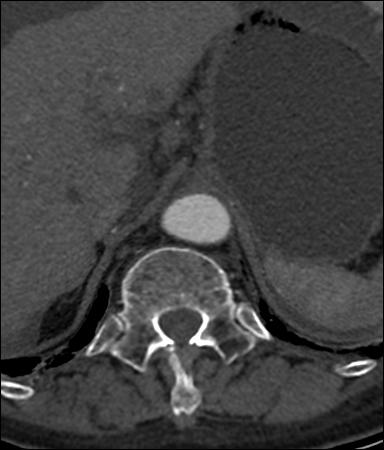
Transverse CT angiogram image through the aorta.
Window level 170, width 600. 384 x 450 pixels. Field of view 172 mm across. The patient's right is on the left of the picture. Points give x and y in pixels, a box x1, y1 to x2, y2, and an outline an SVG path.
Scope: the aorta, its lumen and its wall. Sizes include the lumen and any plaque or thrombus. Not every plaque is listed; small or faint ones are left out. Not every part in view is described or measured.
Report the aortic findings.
[{"segment": "aorta", "location": "outline M194 195L211 197L224 209L228 227L218 239H189L173 233L165 225L168 209L178 200Z", "finding": "not aneurysmal, dissected or narrowed", "size": "short axis about 20 mm (oblique cut)", "patent lumen": "about 240 HU"}]